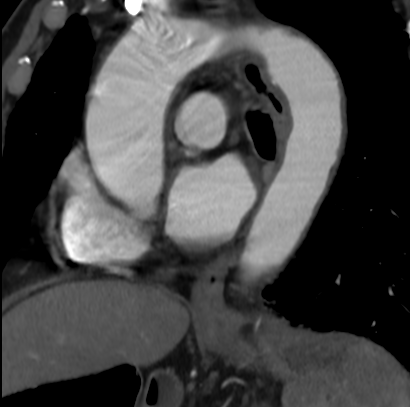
CT angiography, oblique sagittal view along the aortic arch.
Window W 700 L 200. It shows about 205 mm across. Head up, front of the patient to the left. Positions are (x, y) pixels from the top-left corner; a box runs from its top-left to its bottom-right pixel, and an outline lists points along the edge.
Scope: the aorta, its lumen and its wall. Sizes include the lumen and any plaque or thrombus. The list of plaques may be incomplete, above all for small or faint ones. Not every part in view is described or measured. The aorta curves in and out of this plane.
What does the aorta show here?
Aorta from the ascending part to the descending thoracic part (84, 0)-(347, 293): wider than usual in the arch and in the descending part, up to about 39 mm wide on this picture. Non-calcified wall material: outline (259, 21) (272, 22) (280, 27) (266, 29) (249, 27) (233, 36) (213, 27) (214, 24) (235, 26) (254, 24); outline (240, 44) (252, 48) (249, 55) (235, 55) (206, 62) (222, 53) (224, 48); outline (247, 230) (249, 233) (246, 249) (243, 251) (241, 260) (248, 272) (255, 275) (263, 269) (266, 271) (269, 267) (276, 267) (272, 278) (266, 279) (266, 287) (250, 293) (235, 290) (232, 278) (233, 267) (237, 264) (237, 251) (243, 240) (241, 236).